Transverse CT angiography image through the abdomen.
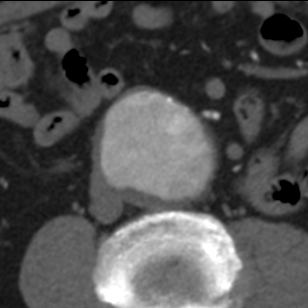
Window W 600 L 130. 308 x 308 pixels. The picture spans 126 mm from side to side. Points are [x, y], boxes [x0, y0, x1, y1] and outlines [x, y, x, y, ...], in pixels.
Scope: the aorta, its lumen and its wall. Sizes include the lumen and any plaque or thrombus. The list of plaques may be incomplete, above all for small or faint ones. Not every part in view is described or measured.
Findings:
Abdominal aorta [101, 92, 217, 211]: aneurysm, diameter about 49 mm. Non-calcified wall material: [143, 200], along the posterior wall; [208, 133], along the left wall.
IMPRESSION
Aneurysm of the abdominal aorta. Non-calcified plaque or thrombus.